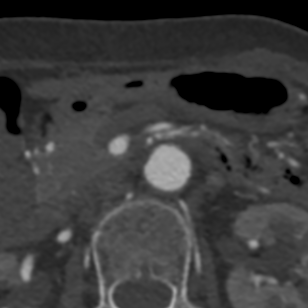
CT angiogram of the abdomen, axial slice.
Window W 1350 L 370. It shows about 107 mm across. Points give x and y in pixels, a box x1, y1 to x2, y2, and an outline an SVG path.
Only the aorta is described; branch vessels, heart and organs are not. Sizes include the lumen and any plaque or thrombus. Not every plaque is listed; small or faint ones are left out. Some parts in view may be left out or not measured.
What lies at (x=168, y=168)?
Lumen of the abdominal aorta.
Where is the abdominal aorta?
x1=147 y1=147 x2=188 y2=190.
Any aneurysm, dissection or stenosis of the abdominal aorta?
No aneurysm, dissection or stenosis.
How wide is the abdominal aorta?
About 15 mm across.
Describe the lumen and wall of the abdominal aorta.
Lumen: near 570 HU.